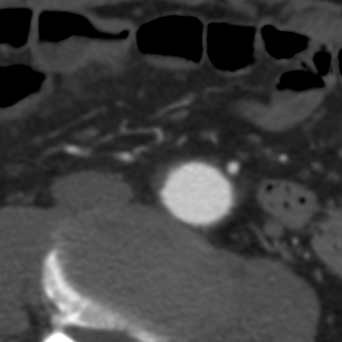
CT angiography of the abdomen, axial slice.
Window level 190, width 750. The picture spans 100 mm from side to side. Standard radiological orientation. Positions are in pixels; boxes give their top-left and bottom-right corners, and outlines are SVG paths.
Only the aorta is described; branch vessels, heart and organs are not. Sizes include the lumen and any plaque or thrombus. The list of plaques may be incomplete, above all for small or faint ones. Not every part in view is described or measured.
Findings:
Abdominal aorta x1=154 y1=158 x2=231 y2=222: single lumen, without aneurysm or stenosis, short axis about 19 mm (oblique cut). Contrast-filled lumen: outline M189 163L215 168L229 183L231 203L216 220L186 222L163 201L162 192L170 175Z. Non-calcified wall material: outline M175 158H188L189 162L175 169L164 184L160 194L170 211L165 214L154 199V179Z, along the right wall, near 50 HU.
Conclusion:
No aneurysm, dissection or stenosis here. Non-calcified plaque or thrombus.